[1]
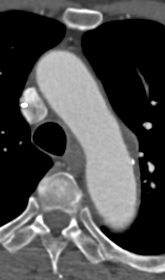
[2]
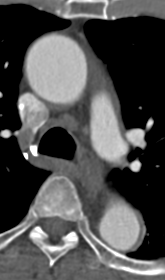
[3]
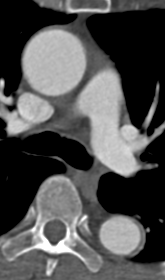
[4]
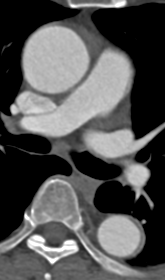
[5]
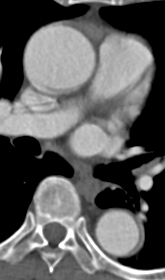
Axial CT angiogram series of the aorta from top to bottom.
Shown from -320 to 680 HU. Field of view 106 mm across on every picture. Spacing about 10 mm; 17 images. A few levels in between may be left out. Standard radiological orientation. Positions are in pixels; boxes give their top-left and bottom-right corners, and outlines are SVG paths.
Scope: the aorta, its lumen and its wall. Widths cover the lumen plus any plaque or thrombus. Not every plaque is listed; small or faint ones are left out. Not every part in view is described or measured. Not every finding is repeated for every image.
Image 1. Aortic arch outline M53 51L71 53L81 61L93 78L109 112L131 135L136 161L137 206L131 218L122 226H113L107 222L97 209L88 191L84 149L69 125L44 96L37 82L38 63Z: single lumen, without aneurysm or stenosis, seen along its length, about 32 mm in width. Non-calcified plaque or thrombus: (x=128, y=140). Calcified plaque: (x=132, y=162).
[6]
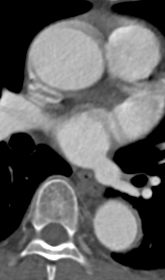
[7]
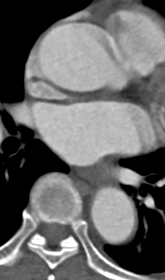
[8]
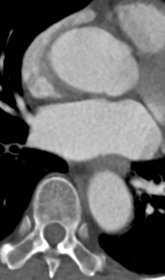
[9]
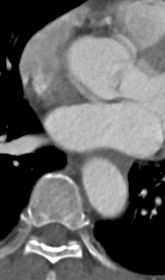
Image 8. Descending aorta x1=88 y1=172 x2=130 y2=229: single lumen, without aneurysm or stenosis, short axis about 26 mm (oblique cut).
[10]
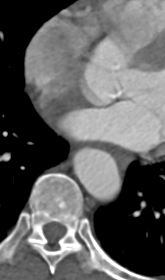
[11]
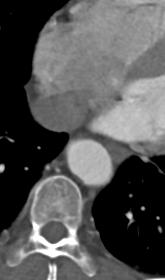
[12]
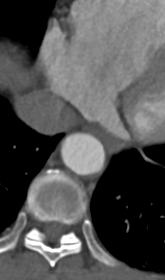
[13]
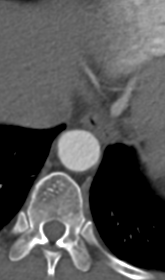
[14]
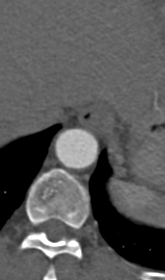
Image 10. Descending aorta x1=75 y1=149 x2=119 y2=198: single lumen, without aneurysm or stenosis, about 25 mm wide, cut at a slant.
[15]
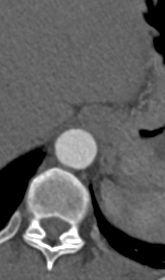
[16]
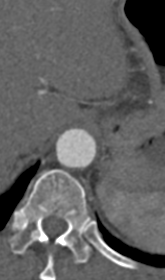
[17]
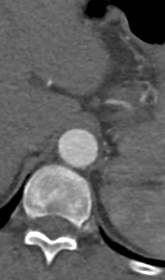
Image 16. Aorta x1=57 y1=129 x2=95 y2=166: no aneurysm, dissection or stenosis, 26 x 24 mm.
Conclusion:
Mild dilatation of the ascending aorta, seen from images 2 to 6. No dissection or stenosis on these images. Atherosclerosis, with calcified and non-calcified wall material.